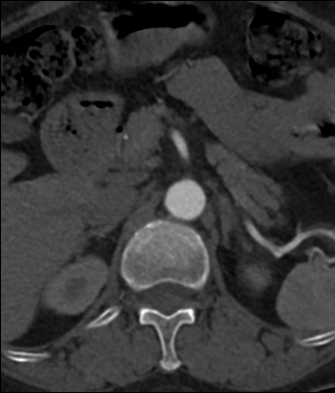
Transverse CT angiography image through the aorta.
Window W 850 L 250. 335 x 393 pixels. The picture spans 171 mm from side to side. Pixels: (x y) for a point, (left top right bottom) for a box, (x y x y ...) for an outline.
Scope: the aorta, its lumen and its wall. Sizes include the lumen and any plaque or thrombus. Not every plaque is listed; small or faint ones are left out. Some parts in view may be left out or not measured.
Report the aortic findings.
Aorta: outline (182 181 194 182 205 197 202 210 193 218 175 216 164 205 168 191 176 183)
- finding: not aneurysmal, dissected or narrowed
- size: diameter about 20 mm